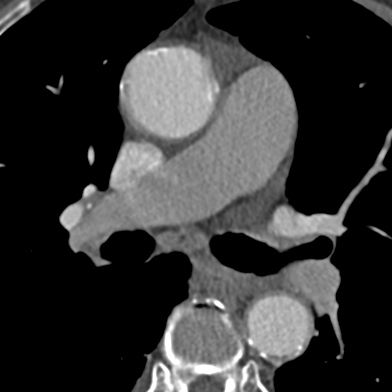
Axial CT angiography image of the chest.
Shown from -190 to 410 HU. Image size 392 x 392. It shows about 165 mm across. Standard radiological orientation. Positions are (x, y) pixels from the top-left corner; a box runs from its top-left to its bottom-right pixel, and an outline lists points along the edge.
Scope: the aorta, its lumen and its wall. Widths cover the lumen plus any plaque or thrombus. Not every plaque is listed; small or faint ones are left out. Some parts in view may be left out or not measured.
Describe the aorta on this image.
Ascending aorta: (120, 46)-(218, 138)
- finding: slightly wide (borderline), with no dissection or stenosis
- size: diameter about 39 mm
- lumen: near 230 HU
Descending aorta: (246, 292)-(313, 361)
- finding: not aneurysmal, dissected or narrowed
- size: measuring 30 by 28 mm
- lumen: outline (281, 295) (304, 306) (308, 315) (305, 340) (297, 343) (296, 349) (289, 355) (279, 356) (266, 354) (252, 346) (247, 319) (257, 301) (267, 296)
- wall calcification: (250, 341), on the right posterior side; (263, 354), along the right posterior wall